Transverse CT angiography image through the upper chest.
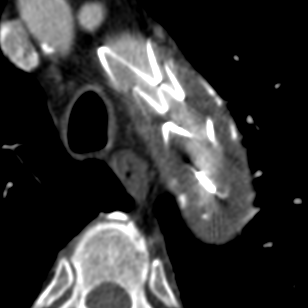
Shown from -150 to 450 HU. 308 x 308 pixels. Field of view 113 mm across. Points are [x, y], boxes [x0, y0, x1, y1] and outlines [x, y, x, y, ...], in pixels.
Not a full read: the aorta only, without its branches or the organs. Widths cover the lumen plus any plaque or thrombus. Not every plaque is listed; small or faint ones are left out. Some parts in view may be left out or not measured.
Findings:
Aortic arch outline [127, 39, 150, 41, 160, 55, 191, 75, 227, 116, 228, 136, 243, 156, 250, 211, 222, 237, 204, 237, 191, 225, 175, 185, 135, 122, 125, 112, 120, 96, 107, 79, 107, 67]: single lumen, without dissection or stenosis; this cut does not show the true width, seen along its length, about 29 mm in width. Contrast-filled lumen: [151, 80], near 300 HU. Non-calcified plaque or thrombus: [176, 160]; [231, 211]. A ring of very dense spots lines the wall, from a stent or heavy calcification.
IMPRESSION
No dissection or stenosis here. Non-calcified plaque or thrombus.